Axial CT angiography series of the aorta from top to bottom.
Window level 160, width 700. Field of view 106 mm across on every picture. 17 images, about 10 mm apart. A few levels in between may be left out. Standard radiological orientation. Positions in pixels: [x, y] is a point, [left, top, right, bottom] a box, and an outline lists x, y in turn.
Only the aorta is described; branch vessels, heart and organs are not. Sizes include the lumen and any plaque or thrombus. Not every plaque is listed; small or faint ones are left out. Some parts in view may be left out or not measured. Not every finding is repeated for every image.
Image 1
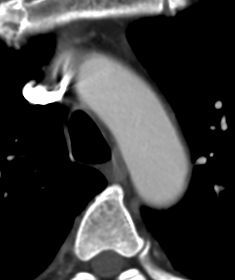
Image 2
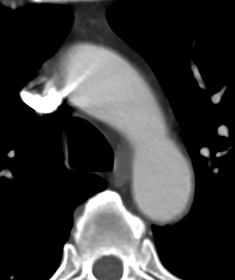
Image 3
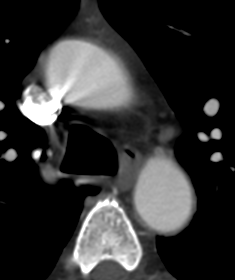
Image 3. Ascending aorta [47, 41, 128, 107]: no aneurysm, dissection or stenosis, short axis about 27 mm (oblique cut). Descending thoracic aorta [136, 159, 189, 231]: no aneurysm, dissection or stenosis, short axis about 24 mm (oblique cut).
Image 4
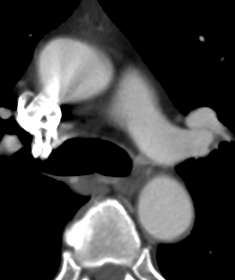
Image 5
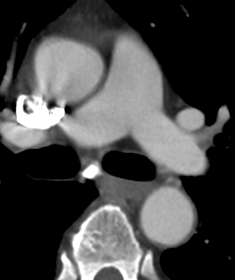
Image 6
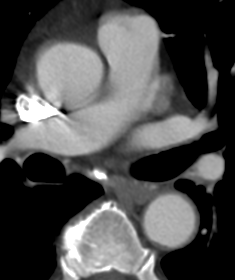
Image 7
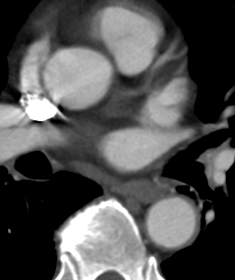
Image 7. Ascending aorta [42, 45, 107, 105]: no aneurysm, dissection or stenosis, measuring 31 by 27 mm. Descending thoracic aorta [148, 197, 199, 246]: not aneurysmal, dissected or narrowed, 24 x 22 mm. Non-calcified plaque or thrombus: [196, 212], on the left side.
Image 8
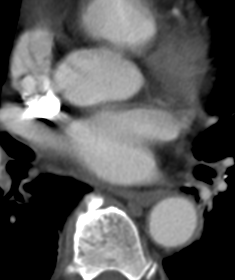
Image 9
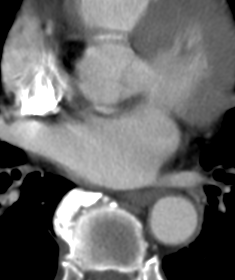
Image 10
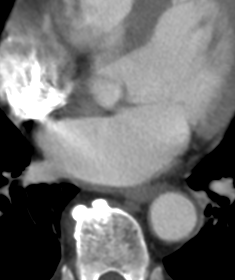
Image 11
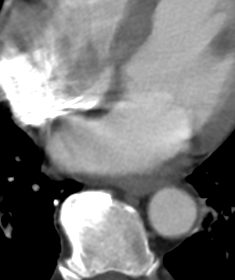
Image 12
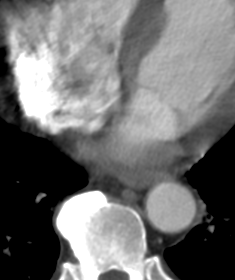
Image 10. Descending thoracic aorta [151, 193, 199, 238]: no aneurysm, dissection or stenosis, 22 x 21 mm.
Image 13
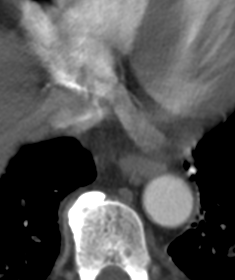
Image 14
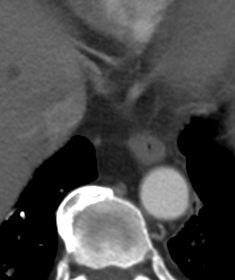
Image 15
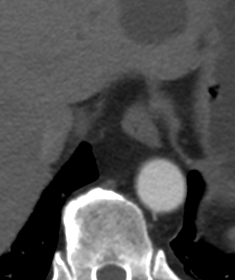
Image 13. Descending thoracic aorta [141, 172, 195, 226]: no aneurysm, dissection or stenosis, 24 x 24 mm. Contrast-filled lumen: [167, 201]. Non-calcified plaque or thrombus: [187, 185], on the left anterior side.
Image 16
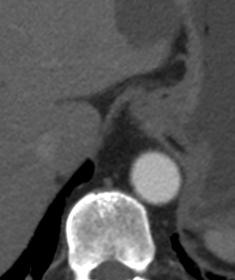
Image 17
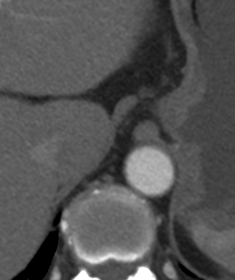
Image 16. Aorta [133, 154, 178, 201]: not aneurysmal, dissected or narrowed, 22 x 20 mm.
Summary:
No aneurysm, dissection or stenosis on these images. Atherosclerosis, with non-calcified plaque or thrombus.